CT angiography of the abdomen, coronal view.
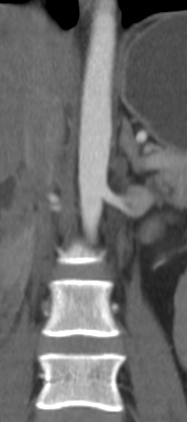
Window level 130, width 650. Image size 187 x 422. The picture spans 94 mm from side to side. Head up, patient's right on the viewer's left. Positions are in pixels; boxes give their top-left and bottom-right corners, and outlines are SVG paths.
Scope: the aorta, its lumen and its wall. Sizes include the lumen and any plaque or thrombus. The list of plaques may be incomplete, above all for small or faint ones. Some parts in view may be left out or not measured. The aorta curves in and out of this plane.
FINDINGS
Aorta from the descending thoracic part to the abdominal part x1=80 y1=4 x2=112 y2=230: normal, up to about 14 mm wide on this picture.
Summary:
Normal aorta here.